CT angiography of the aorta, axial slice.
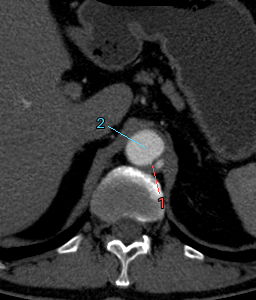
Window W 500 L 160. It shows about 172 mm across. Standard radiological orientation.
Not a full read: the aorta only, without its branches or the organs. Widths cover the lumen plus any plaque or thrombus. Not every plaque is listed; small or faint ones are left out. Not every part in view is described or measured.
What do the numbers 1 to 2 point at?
1. Non-calcified plaque or thrombus in the aorta.
2. True lumen of the aorta.
Dissection of the aorta.